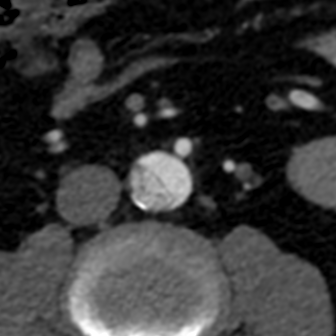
Transverse CT angiography image through the abdomen.
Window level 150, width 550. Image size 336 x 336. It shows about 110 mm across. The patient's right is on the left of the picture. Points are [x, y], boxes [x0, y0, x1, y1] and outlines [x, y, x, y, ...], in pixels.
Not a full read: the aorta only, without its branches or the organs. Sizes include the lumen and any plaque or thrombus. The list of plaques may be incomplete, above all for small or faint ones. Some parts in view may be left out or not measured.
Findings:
Abdominal aorta [131, 152, 191, 208]: dissected, with a true and a false lumen, measuring 20 by 19 mm. True lumen: outline [134, 172, 150, 174, 148, 181, 158, 191, 157, 196, 167, 193, 177, 197, 179, 203, 158, 208, 150, 206, 143, 196, 145, 187, 131, 185], along the right posterior wall, about 200 HU. False lumen: outline [154, 152, 176, 158, 187, 169, 191, 189, 184, 198, 158, 190, 155, 176, 143, 169, 141, 159], along the left anterior wall, about 280 HU. Calcified plaque: [141, 205], along the right posterior wall.
Impression:
Dissection of the abdominal aorta. Calcified plaque.